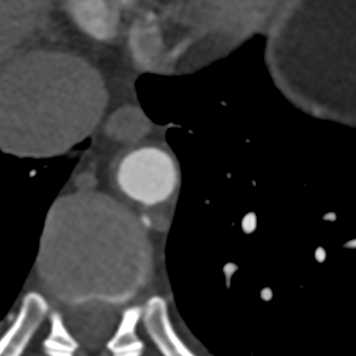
CT angiography of the chest, axial slice.
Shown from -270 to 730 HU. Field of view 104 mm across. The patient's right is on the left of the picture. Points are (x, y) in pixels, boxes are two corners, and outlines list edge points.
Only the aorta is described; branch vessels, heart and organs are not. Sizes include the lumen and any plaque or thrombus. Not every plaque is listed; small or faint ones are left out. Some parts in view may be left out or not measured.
FINDINGS
Descending thoracic aorta outline (141, 149) (162, 151) (175, 171) (175, 184) (160, 201) (139, 201) (118, 182) (120, 164): normal, diameter about 16 mm. Lumen: about 430 HU.
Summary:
Normal aorta here.